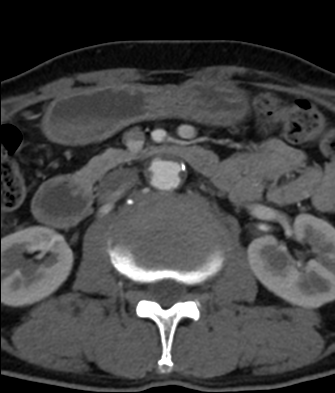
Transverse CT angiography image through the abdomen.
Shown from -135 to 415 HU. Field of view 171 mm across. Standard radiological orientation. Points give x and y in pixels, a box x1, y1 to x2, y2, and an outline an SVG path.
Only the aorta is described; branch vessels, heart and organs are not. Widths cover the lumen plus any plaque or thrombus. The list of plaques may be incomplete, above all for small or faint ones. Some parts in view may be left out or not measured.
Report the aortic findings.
Abdominal aorta x1=144 y1=156 x2=186 y2=192: single lumen, without aneurysm or stenosis, measuring 22 by 17 mm. Patent lumen: outline M164 160L177 162L181 169L177 173L180 182L171 190L156 188L151 184L152 180L149 177L152 172L148 168Z. Non-calcified plaque or thrombus: (x=147, y=173), on the right side; (x=169, y=158), on the anterior side; (x=182, y=175), on the left side. Wall calcification: (x=183, y=167), on the left anterior side.